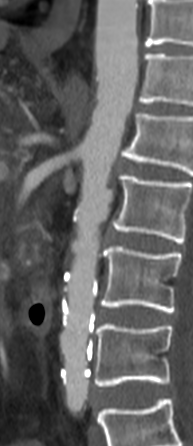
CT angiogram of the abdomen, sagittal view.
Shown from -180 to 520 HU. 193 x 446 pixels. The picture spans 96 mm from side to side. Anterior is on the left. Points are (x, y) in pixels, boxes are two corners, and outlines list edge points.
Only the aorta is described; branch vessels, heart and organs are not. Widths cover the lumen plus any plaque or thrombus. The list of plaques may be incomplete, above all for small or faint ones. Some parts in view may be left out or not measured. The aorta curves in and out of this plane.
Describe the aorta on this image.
Aorta from the descending thoracic part to the abdominal part: (54, 0)-(145, 406)
- finding: single lumen, without aneurysm or stenosis
- size: greatest width here about 21 mm
- patent lumen: (116, 37), near 260 HU
- non-calcified plaque or thrombus: outline (70, 245) (75, 261) (72, 264) (72, 270) (65, 271) (64, 253); outline (94, 75) (98, 81) (98, 101) (93, 113) (90, 113) (91, 104) (88, 97); outline (109, 174) (112, 175) (117, 189) (116, 197) (112, 200) (111, 211) (107, 207) (113, 195) (111, 189) (106, 187)
- calcified plaque: (63, 373); (65, 309); (67, 276); (89, 351); (91, 326); (95, 288)